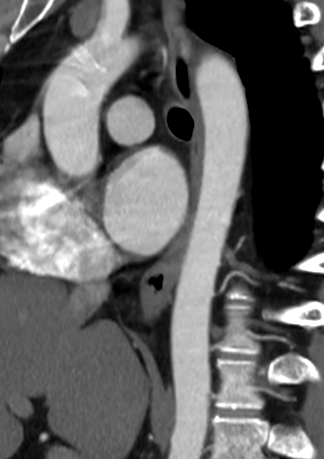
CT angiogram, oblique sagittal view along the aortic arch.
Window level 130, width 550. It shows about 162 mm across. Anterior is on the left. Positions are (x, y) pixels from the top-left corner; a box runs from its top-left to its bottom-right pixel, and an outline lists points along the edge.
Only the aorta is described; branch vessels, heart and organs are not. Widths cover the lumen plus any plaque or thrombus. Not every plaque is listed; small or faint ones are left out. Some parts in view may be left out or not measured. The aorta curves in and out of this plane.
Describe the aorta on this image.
Aorta from the ascending part to the arch outline (103, 21) (122, 24) (125, 33) (119, 34) (121, 41) (141, 50) (134, 52) (139, 55) (124, 59) (128, 62) (109, 81) (95, 107) (98, 131) (95, 166) (91, 170) (61, 170) (47, 142) (44, 112) (47, 92) (52, 77) (64, 61) (92, 40): unremarkable, greatest width here about 26 mm.
Aorta from the descending thoracic part to the diaphragm outline (215, 57) (239, 82) (245, 107) (245, 152) (229, 227) (223, 232) (220, 260) (208, 299) (208, 390) (199, 453) (197, 458) (170, 458) (178, 413) (173, 357) (174, 314) (197, 219) (206, 154) (206, 123) (198, 77) (203, 64): unremarkable, greatest width here about 20 mm.